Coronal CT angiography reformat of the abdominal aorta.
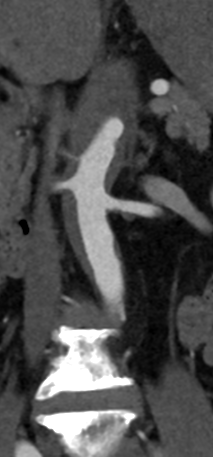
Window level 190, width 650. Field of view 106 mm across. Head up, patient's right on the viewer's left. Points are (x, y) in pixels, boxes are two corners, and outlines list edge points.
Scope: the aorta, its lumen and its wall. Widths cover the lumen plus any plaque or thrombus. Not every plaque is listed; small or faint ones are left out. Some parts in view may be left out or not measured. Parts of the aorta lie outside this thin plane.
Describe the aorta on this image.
Aorta from the diaphragm to the abdominal part (60, 84)-(141, 197): non-enhancing wall thickening beside a narrowed lumen, only partly in this plane. Lumen: (90, 175). Wall thickening: (68, 194); (112, 101).
Abdominal aorta outline (64, 198) (115, 200) (106, 218) (114, 235) (112, 242) (122, 256) (117, 259) (125, 287) (117, 303) (122, 307) (116, 312) (107, 308) (108, 302) (96, 291) (97, 283) (76, 253) (61, 215) (64, 206) (76, 206) (77, 199): single lumen, without aneurysm or stenosis, only partly in this plane. Lumen: outline (78, 198) (114, 198) (115, 200) (111, 209) (104, 210) (104, 219) (112, 235) (112, 249) (119, 261) (121, 276) (121, 295) (117, 303) (119, 306) (115, 310) (104, 298) (85, 251) (78, 221), about 320 HU. Non-calcified plaque or thrombus: outline (65, 206) (76, 207) (81, 240) (94, 272) (93, 277) (87, 274) (88, 270) (76, 253) (76, 245) (66, 228) (68, 226) (64, 216), about 50 HU.